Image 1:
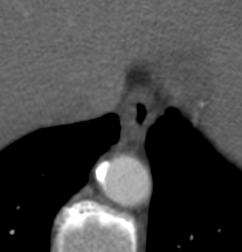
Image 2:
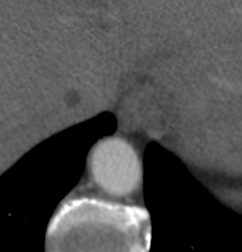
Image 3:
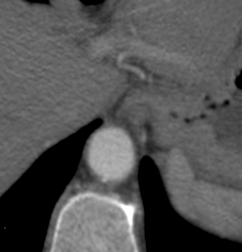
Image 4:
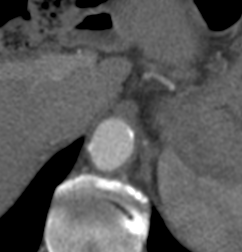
CT angiography of the aorta, axial stack going downward.
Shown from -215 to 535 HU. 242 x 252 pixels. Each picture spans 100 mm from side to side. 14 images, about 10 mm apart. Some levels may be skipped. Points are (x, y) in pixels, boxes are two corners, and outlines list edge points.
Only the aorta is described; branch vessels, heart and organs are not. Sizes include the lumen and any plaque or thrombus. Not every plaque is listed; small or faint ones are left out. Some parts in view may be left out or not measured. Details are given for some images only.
Image 2. Descending aorta (93, 141)-(138, 193): no aneurysm, dissection or stenosis, measuring 23 by 19 mm.
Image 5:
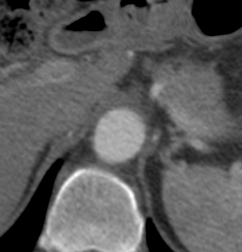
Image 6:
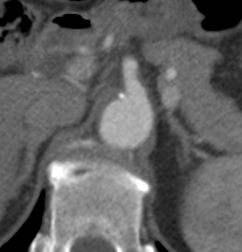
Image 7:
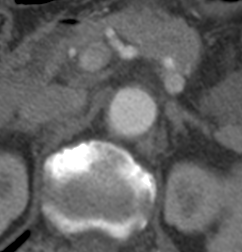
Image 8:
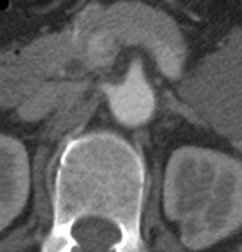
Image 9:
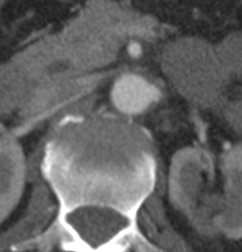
Image 9. Aorta (113, 76)-(151, 112): no aneurysm, dissection or stenosis, diameter about 16 mm.
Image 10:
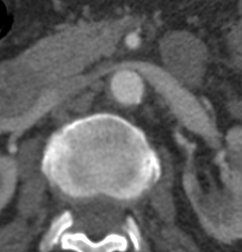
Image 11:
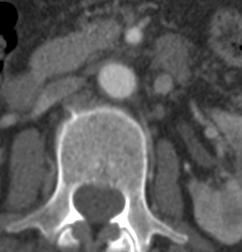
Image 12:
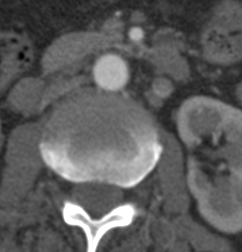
Image 10. Abdominal aorta (113, 71)-(141, 102): not aneurysmal, dissected or narrowed, 14 x 12 mm.
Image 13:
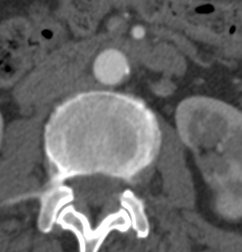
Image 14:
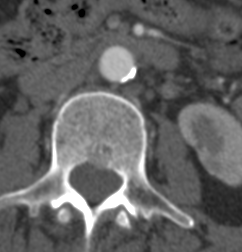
Image 14. Abdominal aorta (101, 47)-(136, 83): no aneurysm, dissection or stenosis, measuring 16 by 14 mm. Patent lumen: (113, 65). Wall calcification: (132, 73), along the left posterior wall.
Conclusion:
No aneurysm, dissection or stenosis on these images. Atherosclerosis, with aortic wall calcification.